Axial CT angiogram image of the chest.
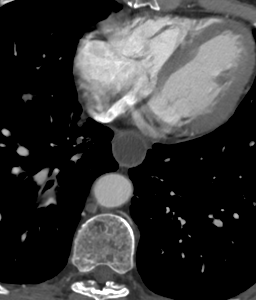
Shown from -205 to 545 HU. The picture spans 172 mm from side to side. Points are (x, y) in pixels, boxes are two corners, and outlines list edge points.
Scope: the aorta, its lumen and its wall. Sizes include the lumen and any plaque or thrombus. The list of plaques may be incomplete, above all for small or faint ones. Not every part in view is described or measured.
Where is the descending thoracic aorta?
(92, 174)-(131, 207).
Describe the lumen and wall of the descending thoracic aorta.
Lumen: near 290 HU.
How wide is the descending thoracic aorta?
28 x 22 mm.
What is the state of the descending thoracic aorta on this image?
No aneurysm, dissection or stenosis.